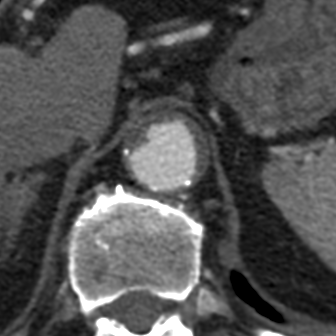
Transverse CT angiography image through the aorta.
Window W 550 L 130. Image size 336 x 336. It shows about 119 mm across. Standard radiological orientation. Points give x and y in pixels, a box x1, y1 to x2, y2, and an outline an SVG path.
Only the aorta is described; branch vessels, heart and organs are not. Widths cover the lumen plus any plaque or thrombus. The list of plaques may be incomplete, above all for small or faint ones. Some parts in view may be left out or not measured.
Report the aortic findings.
Aorta outline M162 110L183 114L201 128L208 157L203 173L189 185L151 189L130 170L124 159V143L131 128L141 118Z: mildly dilated, measuring 30 by 28 mm. Lumen: outline M173 122H180L191 135L195 150L194 172L185 185L151 189L135 175L130 156L150 140L147 136L150 126Z, about 240 HU. Non-calcified wall material: outline M162 110L183 114L201 128L208 157L205 169L197 179L193 178L196 172L194 141L180 121L150 125L146 133L148 141L134 151L130 150L128 135L131 128L141 118Z, on the anterior side.